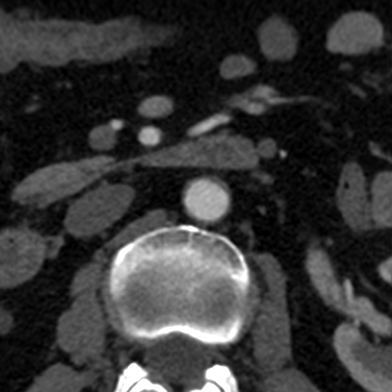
Axial CT angiography image of the abdomen.
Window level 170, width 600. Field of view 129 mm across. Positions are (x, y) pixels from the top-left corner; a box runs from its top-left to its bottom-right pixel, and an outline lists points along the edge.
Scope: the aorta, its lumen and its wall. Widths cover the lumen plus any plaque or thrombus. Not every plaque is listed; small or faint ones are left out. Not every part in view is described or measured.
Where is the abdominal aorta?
(188, 177)-(230, 218).
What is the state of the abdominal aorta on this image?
No aneurysm, dissection or stenosis.
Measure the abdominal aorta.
15 x 13 mm.
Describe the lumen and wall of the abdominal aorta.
Contrast-filled lumen: about 270 HU. Non-calcified wall material: (220, 183), along the left anterior wall.